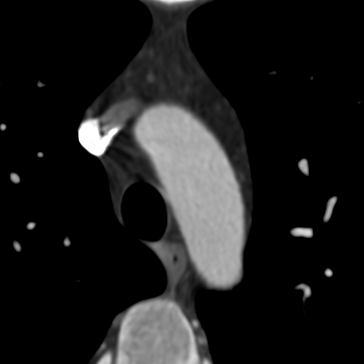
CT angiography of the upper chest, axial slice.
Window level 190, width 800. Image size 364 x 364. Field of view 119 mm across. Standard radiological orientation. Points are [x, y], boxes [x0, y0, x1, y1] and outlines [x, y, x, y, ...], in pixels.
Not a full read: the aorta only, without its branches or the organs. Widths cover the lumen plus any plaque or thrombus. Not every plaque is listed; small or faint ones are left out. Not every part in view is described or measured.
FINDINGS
Aortic arch outline [152, 107, 178, 107, 188, 113, 211, 134, 230, 165, 242, 204, 242, 245, 238, 275, 229, 284, 213, 284, 198, 269, 157, 169, 137, 139, 137, 122]: unremarkable, cut lengthwise, about 22 mm wide. Contrast-filled lumen: near 320 HU.
Impression:
Normal aorta here.